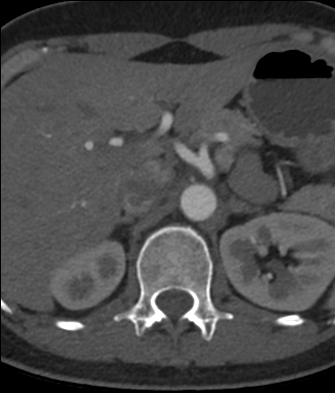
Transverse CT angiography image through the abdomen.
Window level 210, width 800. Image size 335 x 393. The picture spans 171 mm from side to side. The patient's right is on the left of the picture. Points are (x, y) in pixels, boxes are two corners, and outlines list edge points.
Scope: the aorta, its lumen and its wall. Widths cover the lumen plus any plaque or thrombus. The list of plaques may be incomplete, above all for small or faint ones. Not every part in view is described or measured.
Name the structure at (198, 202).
Lumen of the abdominal aorta.
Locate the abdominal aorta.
(181, 186)-(215, 219).
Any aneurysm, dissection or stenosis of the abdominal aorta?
Unremarkable.
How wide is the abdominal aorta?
Diameter about 18 mm.
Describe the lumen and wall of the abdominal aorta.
Lumen: about 300 HU.